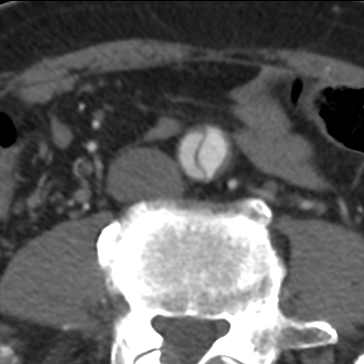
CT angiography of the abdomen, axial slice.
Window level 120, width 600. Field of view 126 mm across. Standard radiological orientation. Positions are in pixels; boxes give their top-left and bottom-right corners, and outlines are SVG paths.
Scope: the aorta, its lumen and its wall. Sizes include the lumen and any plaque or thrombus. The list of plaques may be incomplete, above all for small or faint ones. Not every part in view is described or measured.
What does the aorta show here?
Abdominal aorta x1=181 y1=129 x2=226 y2=177: dissection, measuring 18 by 15 mm. True lumen: outline M191 133L201 135L193 151V165L201 171L200 177L191 175L181 163V147Z, on the right side. False lumen: (x=212, y=151), along the left wall, about 270 HU.